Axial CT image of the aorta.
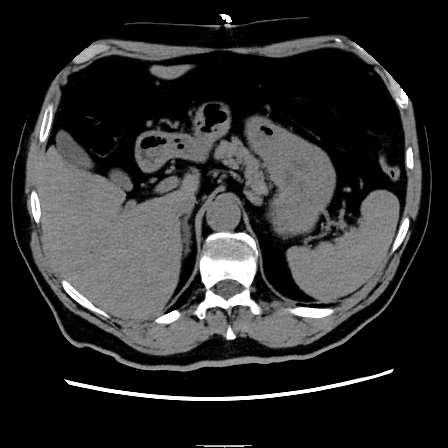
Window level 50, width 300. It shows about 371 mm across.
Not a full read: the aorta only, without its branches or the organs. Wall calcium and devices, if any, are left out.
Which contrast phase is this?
This is an unenhanced scan. The aortic blood measures about 40 HU.
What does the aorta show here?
No aortic aneurysm.